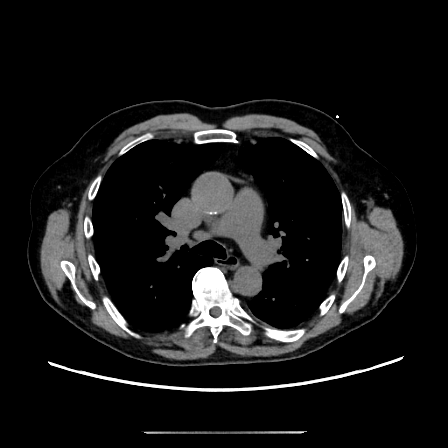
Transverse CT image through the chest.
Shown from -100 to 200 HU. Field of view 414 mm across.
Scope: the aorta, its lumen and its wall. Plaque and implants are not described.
In view: ascending aorta and descending thoracic aorta.
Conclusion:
This is an unenhanced scan. Attenuation in the aorta is near 50 HU. No aortic aneurysm.